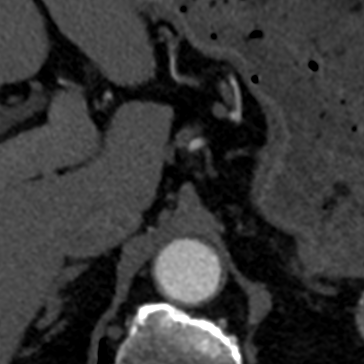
CT angiogram of the aorta, axial slice.
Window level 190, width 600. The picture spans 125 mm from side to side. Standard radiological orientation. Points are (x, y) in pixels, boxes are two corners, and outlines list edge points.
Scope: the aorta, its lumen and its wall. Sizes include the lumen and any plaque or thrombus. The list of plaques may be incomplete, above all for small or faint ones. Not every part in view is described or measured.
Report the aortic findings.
Aorta: (154, 235)-(222, 302)
- finding: not aneurysmal, dissected or narrowed
- size: 24 x 23 mm
- contrast-filled lumen: (186, 265), near 280 HU